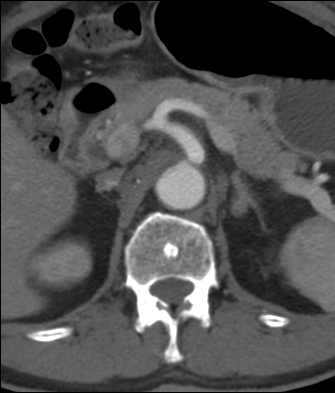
Transverse CT angiography image through the abdomen.
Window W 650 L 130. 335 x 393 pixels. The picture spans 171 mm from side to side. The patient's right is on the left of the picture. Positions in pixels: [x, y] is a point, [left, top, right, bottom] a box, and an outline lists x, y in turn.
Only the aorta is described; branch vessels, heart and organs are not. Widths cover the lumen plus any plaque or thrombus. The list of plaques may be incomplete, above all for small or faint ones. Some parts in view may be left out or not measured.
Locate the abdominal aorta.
Outline [180, 162, 189, 164, 202, 177, 202, 195, 194, 205, 184, 210, 170, 210, 157, 199, 156, 182, 165, 170, 173, 168].
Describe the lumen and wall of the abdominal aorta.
Lumen: about 250 HU.
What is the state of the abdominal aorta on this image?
Not aneurysmal, dissected or narrowed.
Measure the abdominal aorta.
Diameter about 25 mm.